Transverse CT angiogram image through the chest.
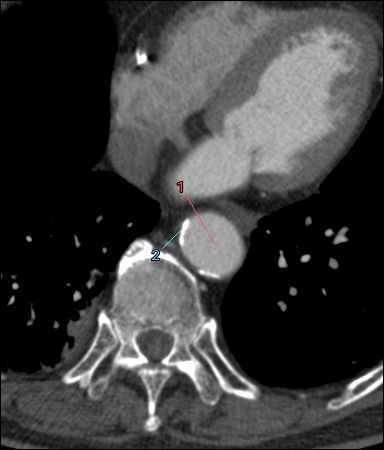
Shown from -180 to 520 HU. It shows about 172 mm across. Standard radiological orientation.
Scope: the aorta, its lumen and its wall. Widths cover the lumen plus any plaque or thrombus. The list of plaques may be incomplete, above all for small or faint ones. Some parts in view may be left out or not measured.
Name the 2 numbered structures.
1. Contrast-filled lumen of the descending aorta.
2. Calcified plaque in the descending aorta.
No aneurysm, dissection or stenosis here. Atherosclerosis, with aortic wall calcification.